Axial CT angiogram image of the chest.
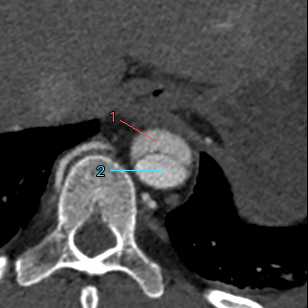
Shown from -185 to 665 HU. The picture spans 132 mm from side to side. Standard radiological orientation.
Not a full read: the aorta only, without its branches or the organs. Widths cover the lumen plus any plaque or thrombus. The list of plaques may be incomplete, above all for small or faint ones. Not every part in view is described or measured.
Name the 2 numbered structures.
1. False lumen of the descending thoracic aorta.
2. True lumen of the descending thoracic aorta.
Dissection of the descending thoracic aorta.